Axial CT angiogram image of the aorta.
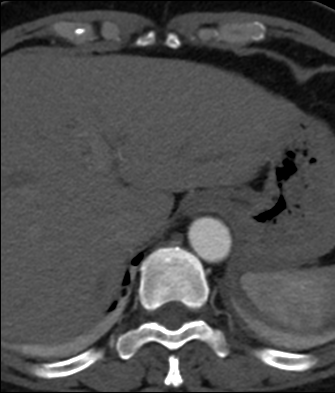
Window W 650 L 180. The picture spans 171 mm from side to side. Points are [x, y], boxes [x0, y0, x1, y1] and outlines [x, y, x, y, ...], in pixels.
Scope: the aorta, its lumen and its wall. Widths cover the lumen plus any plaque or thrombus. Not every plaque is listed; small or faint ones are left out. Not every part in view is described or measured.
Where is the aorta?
[190, 217, 228, 258].
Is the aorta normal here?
Normal.
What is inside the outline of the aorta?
Contrast-filled lumen: about 280 HU.
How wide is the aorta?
23 x 19 mm.